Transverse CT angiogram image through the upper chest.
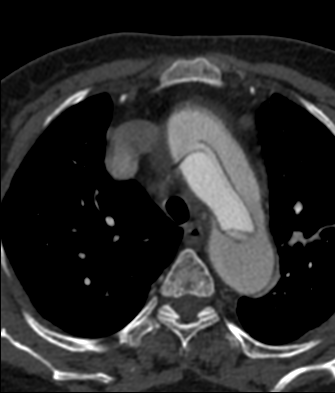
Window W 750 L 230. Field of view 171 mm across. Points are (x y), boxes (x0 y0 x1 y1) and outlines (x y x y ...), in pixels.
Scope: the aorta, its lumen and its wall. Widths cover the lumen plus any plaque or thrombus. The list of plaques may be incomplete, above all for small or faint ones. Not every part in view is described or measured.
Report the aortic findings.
Aortic arch outline (186 106 206 109 222 122 256 178 265 232 273 250 273 269 269 283 253 294 237 291 214 268 208 251 212 213 189 188 170 153 166 125 176 110): dissection, seen along its length, about 32 mm in width. True lumen: outline (199 143 211 145 218 152 219 167 235 184 241 196 241 203 248 222 254 230 253 233 232 231 225 235 229 225 225 224 222 218 215 218 210 209 187 185 178 167 182 164 183 152 190 145). False lumen: (246 266), near 230 HU.